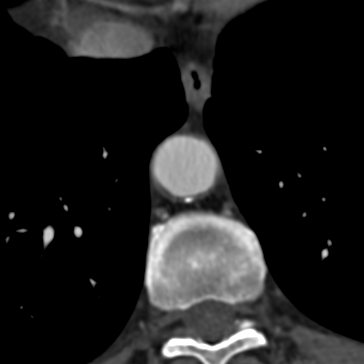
CT angiography of the chest, axial slice.
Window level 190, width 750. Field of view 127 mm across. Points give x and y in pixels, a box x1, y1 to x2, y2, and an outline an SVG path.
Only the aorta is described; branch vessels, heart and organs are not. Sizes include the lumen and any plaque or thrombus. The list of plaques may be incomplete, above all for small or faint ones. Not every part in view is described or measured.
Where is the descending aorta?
x1=154 y1=135 x2=218 y2=201.
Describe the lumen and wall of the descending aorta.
Contrast-filled lumen: about 310 HU.
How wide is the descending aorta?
About 23 mm across.
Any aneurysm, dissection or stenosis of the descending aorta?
No aneurysm, dissection or stenosis.